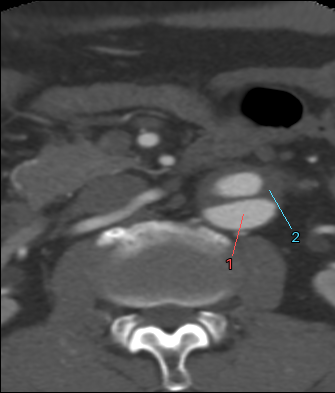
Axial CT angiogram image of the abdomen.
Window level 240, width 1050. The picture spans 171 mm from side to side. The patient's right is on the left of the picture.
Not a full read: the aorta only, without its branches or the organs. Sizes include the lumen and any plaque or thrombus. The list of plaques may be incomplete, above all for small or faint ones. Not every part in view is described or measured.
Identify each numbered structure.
1. True lumen of the abdominal aorta.
2. Non-calcified plaque or thrombus in the abdominal aorta.
Dissection of the abdominal aorta.